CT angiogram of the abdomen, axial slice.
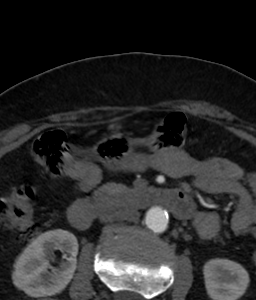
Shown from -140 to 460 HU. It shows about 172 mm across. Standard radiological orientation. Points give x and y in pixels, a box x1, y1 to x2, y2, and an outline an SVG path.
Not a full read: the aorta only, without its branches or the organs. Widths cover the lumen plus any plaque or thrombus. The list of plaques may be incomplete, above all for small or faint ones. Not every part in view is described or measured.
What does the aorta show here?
[{"segment": "abdominal aorta", "location": "x1=146 y1=208 x2=167 y2=231", "finding": "single lumen, without aneurysm or stenosis", "size": "diameter about 15 mm", "calcified plaque": "(x=166, y=215), along the left wall"}]